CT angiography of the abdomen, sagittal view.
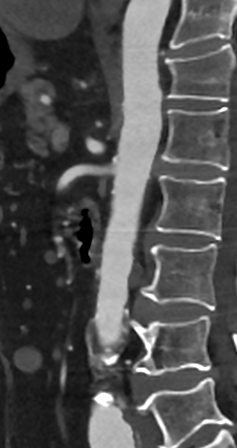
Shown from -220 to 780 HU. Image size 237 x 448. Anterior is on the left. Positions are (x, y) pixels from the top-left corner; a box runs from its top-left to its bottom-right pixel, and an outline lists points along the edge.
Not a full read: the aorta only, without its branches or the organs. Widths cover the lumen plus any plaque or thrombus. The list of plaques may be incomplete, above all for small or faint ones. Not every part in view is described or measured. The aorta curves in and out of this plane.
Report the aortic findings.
Aorta from the descending thoracic part to the abdominal part outline (131, 0) (169, 0) (155, 50) (160, 129) (141, 193) (128, 273) (100, 273) (115, 197) (111, 192) (115, 188) (112, 168) (117, 160) (113, 158) (120, 151) (126, 120) (124, 26): single lumen, without aneurysm or stenosis.
Abdominal aorta (88, 272)-(130, 355): luminal narrowing, only partly in this plane. Patent lumen: outline (107, 274) (126, 275) (126, 298) (121, 306) (123, 310) (119, 320) (121, 330) (116, 342) (110, 344) (105, 344) (101, 340) (95, 314) (101, 281), near 500 HU. Non-calcified wall material: (98, 347); (126, 341).
Abdominal aorta (90, 378)-(126, 425): single lumen, without aneurysm or stenosis, cut off-center by this plane. Patent lumen: outline (107, 400) (110, 400) (109, 404) (115, 406) (121, 414) (124, 425) (90, 424) (94, 408) (99, 404) (105, 407) (108, 404), about 500 HU. Non-calcified wall material: (113, 382). Wall calcification: (102, 398).